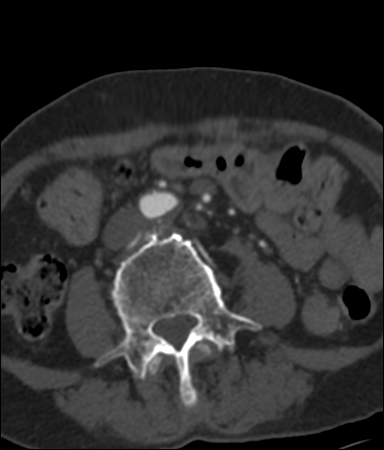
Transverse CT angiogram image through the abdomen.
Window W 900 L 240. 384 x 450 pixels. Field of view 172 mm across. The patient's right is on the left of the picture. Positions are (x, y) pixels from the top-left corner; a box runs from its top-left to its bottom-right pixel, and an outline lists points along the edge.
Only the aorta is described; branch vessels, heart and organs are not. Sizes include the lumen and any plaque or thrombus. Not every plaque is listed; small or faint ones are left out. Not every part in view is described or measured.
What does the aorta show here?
Abdominal aorta: (140, 192)-(176, 218)
- finding: single lumen, without aneurysm or stenosis
- size: about 12 mm wide, cut at a slant
- patent lumen: near 410 HU